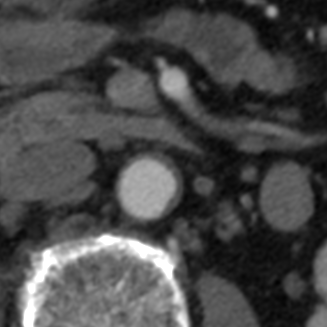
CT angiography of the abdomen, axial slice.
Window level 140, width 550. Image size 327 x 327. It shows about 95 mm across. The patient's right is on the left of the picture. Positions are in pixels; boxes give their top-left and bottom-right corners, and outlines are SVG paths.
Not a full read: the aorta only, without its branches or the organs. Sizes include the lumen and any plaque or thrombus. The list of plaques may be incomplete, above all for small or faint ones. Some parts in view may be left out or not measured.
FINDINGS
Abdominal aorta x1=121 y1=153 x2=182 y2=216: not aneurysmal, dissected or narrowed, diameter about 19 mm. Lumen: outline M144 158L162 164L175 179V193L156 216L130 214L121 200L123 172Z, about 230 HU.
IMPRESSION
No aneurysm, dissection or stenosis here.